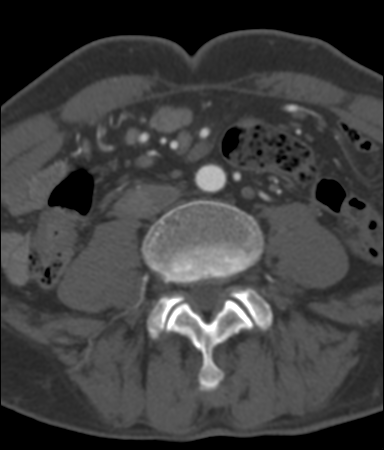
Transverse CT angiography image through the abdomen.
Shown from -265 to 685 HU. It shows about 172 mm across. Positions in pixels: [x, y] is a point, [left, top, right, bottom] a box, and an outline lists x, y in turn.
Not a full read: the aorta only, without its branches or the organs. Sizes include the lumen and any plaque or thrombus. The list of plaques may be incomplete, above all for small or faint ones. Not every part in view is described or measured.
FINDINGS
Abdominal aorta [197, 165, 224, 191]: unremarkable, about 12 mm across. Contrast-filled lumen: near 420 HU.
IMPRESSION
Normal aorta here.